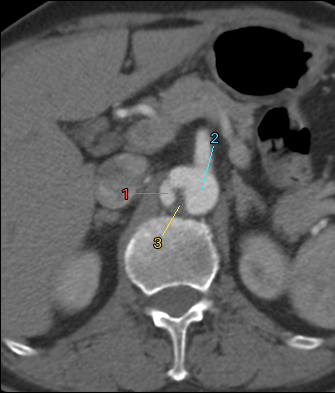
Axial CT angiography image of the aorta.
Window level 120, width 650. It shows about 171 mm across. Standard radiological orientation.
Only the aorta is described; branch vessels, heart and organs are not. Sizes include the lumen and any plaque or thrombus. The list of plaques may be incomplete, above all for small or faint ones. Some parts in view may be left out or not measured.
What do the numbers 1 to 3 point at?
1. False lumen of the aorta.
2. True lumen of the aorta.
3. Non-calcified plaque or thrombus in the aorta.
Dissection of the aorta.